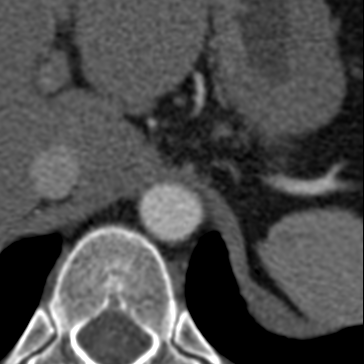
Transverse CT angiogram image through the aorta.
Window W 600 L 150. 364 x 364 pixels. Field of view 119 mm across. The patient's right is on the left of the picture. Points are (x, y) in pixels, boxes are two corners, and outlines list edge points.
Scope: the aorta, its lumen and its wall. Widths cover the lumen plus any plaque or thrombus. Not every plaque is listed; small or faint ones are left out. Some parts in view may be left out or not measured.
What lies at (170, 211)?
Lumen of the aorta.
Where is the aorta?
Outline (156, 184) (180, 186) (199, 203) (199, 222) (182, 237) (162, 239) (145, 224) (141, 203).
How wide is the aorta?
Measuring 20 by 18 mm.
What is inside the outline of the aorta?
Lumen: about 230 HU.
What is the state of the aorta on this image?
Unremarkable.